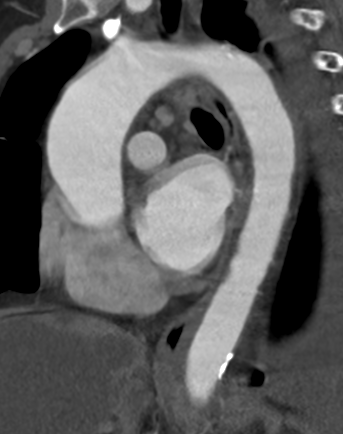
CT angiography, oblique sagittal view along the aortic arch.
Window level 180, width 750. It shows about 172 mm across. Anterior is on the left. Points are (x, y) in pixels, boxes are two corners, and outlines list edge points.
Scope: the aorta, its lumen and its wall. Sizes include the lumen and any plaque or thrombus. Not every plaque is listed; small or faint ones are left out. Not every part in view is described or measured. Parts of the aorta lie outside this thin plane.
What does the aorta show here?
Aorta from the ascending part to the descending thoracic part (47, 34)-(293, 401): borderline calibre in the ascending part; not dissected or narrowed, greatest width here about 37 mm. Calcified plaque: (223, 367).